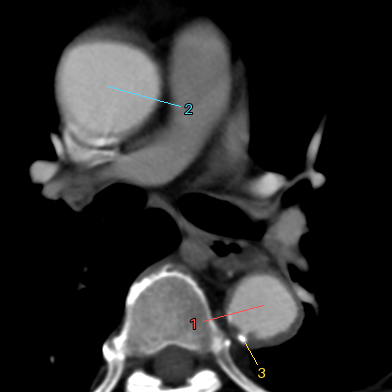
Axial CT angiography image of the chest.
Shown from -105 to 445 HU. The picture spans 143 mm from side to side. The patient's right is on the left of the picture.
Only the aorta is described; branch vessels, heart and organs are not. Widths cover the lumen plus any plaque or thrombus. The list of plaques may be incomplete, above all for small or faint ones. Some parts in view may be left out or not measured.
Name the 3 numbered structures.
1. Contrast-filled lumen of the descending aorta.
2. Contrast-filled lumen of the ascending aorta.
3. Wall calcification in the descending aorta.
Borderline calibre of the ascending aorta. Atherosclerosis, with calcified plaque and non-calcified plaque or thrombus.